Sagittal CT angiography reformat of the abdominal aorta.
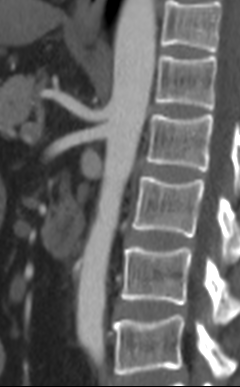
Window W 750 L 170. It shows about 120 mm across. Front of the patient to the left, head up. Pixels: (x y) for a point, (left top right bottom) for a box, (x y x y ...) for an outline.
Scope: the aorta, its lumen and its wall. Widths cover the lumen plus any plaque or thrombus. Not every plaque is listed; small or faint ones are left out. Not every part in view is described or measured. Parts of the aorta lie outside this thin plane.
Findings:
Aorta from the descending thoracic part to the abdominal part outline (128 0 152 0 155 45 152 73 143 120 132 163 119 194 116 221 106 256 100 322 102 346 86 346 79 333 78 313 82 260 98 221 105 183 107 137 99 133 99 128 109 121 103 111 113 98 118 28): normal, greatest width here about 20 mm.
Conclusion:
Normal aorta here.